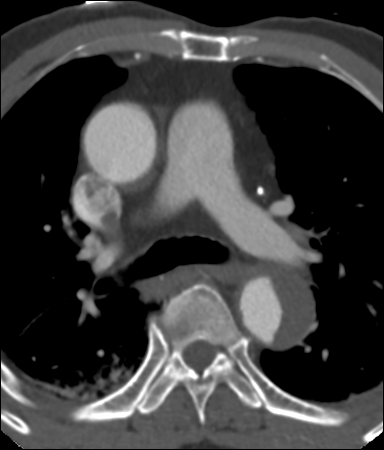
CT angiogram of the chest, axial slice.
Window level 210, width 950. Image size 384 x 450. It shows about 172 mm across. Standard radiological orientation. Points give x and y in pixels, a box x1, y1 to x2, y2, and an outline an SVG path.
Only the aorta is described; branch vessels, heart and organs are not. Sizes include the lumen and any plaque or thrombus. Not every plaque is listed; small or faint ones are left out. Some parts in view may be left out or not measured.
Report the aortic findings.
Ascending aorta x1=86 y1=105 x2=162 y2=188: no dissection or stenosis seen; the true width is hard to judge on this cut, about 33 mm wide, cut at a slant. Lumen: near 370 HU. Non-calcified wall material: (x=146, y=176), on the left posterior side, near 60 HU.
Descending aorta x1=233 y1=267 x2=314 y2=347: non-enhancing thickening of the wall that narrows the lumen, diameter about 37 mm. Lumen: outline M258 278L269 279L281 311L278 327L269 342L258 338L243 321V291L250 281Z, on the right side, 35% of the cross-section, near 390 HU. Wall thickening: (x=296, y=303), around most of the circumference, about 40 HU.